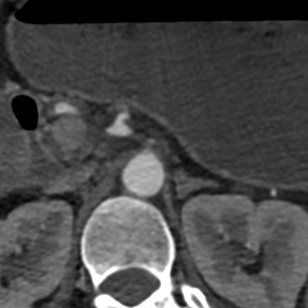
CT angiography of the abdomen, axial slice.
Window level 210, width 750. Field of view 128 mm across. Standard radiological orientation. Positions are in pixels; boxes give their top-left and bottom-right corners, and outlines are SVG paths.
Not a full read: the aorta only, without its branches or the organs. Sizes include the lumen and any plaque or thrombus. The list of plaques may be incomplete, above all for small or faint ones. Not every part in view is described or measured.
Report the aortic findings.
[{"segment": "abdominal aorta", "location": "outline M142 153H152L162 166V184L149 195H137L123 181L124 169Z", "finding": "normal", "size": "measuring 18 by 17 mm"}]